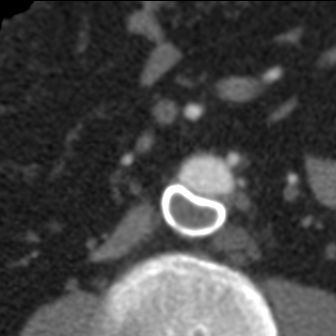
CT angiography of the abdomen, axial slice.
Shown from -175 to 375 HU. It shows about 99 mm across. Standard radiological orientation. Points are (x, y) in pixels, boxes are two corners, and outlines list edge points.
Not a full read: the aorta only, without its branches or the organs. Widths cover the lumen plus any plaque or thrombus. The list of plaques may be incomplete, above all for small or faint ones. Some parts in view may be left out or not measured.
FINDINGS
Abdominal aorta (161, 157)-(230, 236): dissected segment, 25 x 19 mm. True lumen: outline (200, 157) (211, 157) (226, 167) (230, 188) (225, 193) (199, 194) (181, 181) (179, 176) (186, 164), along the anterior wall. Non-calcified wall material: outline (176, 192) (184, 198) (194, 196) (197, 205) (211, 207) (216, 214) (214, 220) (205, 225) (177, 222) (170, 211), on the right posterior side. Calcified plaque: (200, 201).
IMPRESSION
Dissection of the abdominal aorta. Calcified plaque.